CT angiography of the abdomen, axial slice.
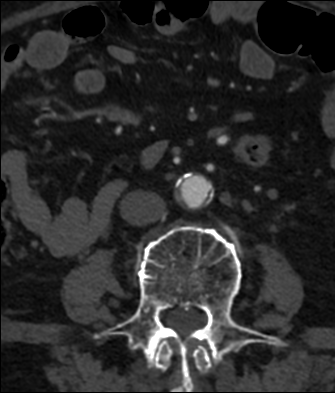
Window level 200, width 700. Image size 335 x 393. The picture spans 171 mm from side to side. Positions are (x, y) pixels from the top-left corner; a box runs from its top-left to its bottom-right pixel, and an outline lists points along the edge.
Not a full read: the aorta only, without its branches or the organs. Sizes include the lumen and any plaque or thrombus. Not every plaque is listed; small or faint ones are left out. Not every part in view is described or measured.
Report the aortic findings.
Abdominal aorta outline (185, 174) (202, 178) (210, 186) (209, 198) (202, 205) (184, 205) (177, 198) (177, 181): single lumen, without aneurysm or stenosis, measuring 18 by 16 mm. Contrast-filled lumen: outline (191, 177) (202, 178) (208, 185) (206, 194) (198, 205) (190, 205) (183, 196) (183, 184). Non-calcified wall material: (179, 191), on the right side. Wall calcification: (187, 175), along the right anterior wall.